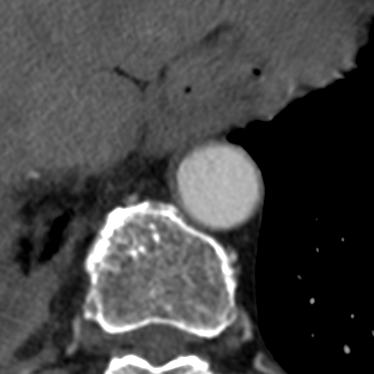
Transverse CT angiogram image through the aorta.
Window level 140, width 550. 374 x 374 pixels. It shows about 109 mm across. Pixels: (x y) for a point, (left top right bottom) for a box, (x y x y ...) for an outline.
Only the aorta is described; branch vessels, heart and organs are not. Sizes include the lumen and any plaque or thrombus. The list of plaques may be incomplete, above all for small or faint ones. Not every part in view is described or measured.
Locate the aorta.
(170 141 258 227).
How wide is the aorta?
Measuring 27 by 24 mm.
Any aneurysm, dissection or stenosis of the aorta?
No aneurysm, dissection or stenosis.
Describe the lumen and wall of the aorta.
Patent lumen: about 250 HU.